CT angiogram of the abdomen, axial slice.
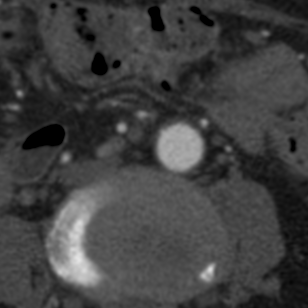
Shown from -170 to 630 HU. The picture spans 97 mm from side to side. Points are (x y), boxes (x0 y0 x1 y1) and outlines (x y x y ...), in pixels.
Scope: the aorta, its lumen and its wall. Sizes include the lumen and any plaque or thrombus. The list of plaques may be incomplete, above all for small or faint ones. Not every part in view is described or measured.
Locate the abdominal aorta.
(157 119 201 171).
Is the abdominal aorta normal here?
Not aneurysmal, dissected or narrowed.
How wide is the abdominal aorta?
17 x 14 mm.
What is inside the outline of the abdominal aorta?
Contrast-filled lumen: near 340 HU.